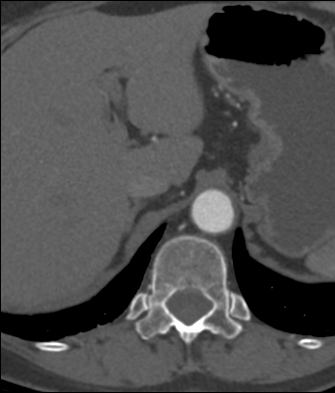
CT angiogram of the aorta, axial slice.
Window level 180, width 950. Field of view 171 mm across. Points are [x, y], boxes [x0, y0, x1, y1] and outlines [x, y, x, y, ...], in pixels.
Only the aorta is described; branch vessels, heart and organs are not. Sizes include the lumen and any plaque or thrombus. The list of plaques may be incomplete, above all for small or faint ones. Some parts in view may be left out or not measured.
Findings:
Aorta outline [209, 189, 226, 190, 236, 200, 236, 222, 226, 232, 213, 233, 202, 230, 191, 215, 195, 198]: not aneurysmal, dissected or narrowed, diameter about 24 mm. Patent lumen: about 390 HU. Non-calcified plaque or thrombus: [234, 203], on the left anterior side.
IMPRESSION
No aneurysm, dissection or stenosis here. Non-calcified plaque or thrombus.